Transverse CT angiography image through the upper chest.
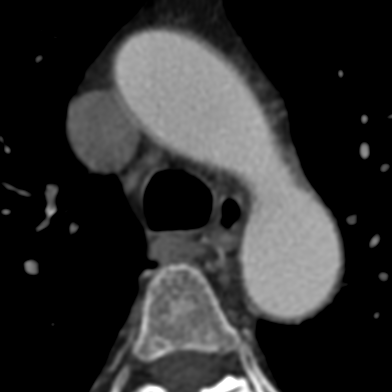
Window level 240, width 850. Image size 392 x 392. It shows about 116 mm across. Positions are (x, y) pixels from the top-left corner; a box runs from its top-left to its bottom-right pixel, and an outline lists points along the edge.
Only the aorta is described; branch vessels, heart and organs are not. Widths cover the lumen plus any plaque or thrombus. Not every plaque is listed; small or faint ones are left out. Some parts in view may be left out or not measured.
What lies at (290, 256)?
Lumen of the aortic arch.
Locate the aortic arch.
Outline (152, 32) (192, 41) (233, 73) (260, 111) (272, 151) (290, 182) (309, 190) (328, 218) (337, 243) (337, 268) (326, 295) (312, 309) (280, 316) (250, 295) (243, 243) (248, 224) (261, 209) (257, 184) (242, 171) (167, 142) (126, 101) (117, 81) (119, 53) (131, 39).
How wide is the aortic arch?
Cut lengthwise, about 28 mm wide.
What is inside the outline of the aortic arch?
Lumen: about 350 HU.
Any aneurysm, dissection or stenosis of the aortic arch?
Single lumen, without aneurysm or stenosis.